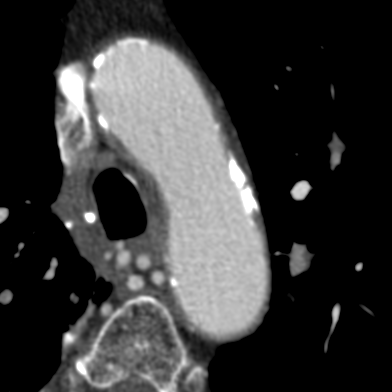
Axial CT angiogram image of the upper chest.
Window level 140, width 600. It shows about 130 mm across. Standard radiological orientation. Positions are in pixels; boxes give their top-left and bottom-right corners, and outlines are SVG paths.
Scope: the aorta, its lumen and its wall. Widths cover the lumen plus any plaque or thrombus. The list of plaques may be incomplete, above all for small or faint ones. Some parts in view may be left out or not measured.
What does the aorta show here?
Aortic arch outline M122 39H145L173 53L222 106L220 129L264 199L256 224L264 297L238 331L211 333L186 314L168 276L164 193L130 149L95 124L89 66L98 51Z: single lumen, without aneurysm or stenosis, cut lengthwise, about 32 mm wide. Non-calcified wall material: (x=218, y=113); (x=228, y=144). Wall calcification: (x=93, y=85); (x=97, y=62); (x=102, y=122); (x=142, y=43); (x=173, y=282); (x=247, y=196).